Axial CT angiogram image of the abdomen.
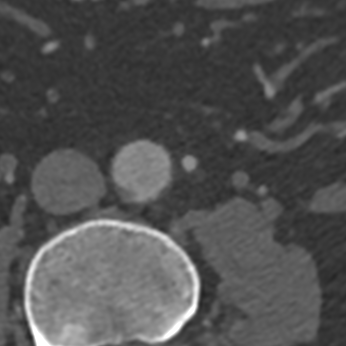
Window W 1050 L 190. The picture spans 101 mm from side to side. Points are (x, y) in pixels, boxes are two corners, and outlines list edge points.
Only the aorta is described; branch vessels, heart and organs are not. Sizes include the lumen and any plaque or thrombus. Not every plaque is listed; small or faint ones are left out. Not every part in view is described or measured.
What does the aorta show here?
Abdominal aorta outline (136, 142) (155, 144) (169, 158) (169, 179) (152, 198) (138, 198) (130, 189) (120, 187) (113, 177) (117, 154): no aneurysm, dissection or stenosis, 17 x 16 mm. Patent lumen: about 200 HU.